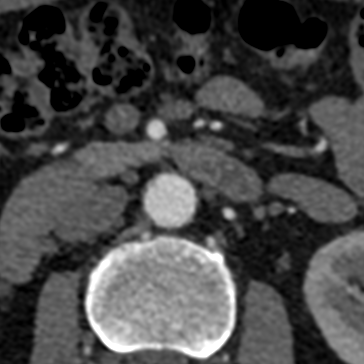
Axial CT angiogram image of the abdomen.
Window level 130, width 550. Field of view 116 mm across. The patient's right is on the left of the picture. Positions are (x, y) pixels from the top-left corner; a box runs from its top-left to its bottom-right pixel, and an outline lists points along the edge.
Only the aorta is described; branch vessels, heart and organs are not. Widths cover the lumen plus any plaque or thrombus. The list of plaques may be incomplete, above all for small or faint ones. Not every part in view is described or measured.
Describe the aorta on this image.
Abdominal aorta outline (162, 174) (183, 179) (194, 192) (194, 210) (180, 224) (160, 224) (146, 210) (146, 194): no aneurysm, dissection or stenosis, measuring 16 by 16 mm.